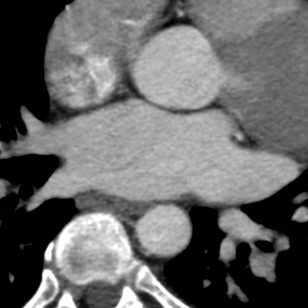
Axial CT image of the chest.
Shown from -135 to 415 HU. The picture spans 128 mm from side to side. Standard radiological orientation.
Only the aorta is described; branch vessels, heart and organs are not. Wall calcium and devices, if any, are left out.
In view: proximal ascending aorta and descending thoracic aorta.
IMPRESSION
This is an arterial-phase CT angiogram. The aortic blood measures about 250 HU. Normal aorta.